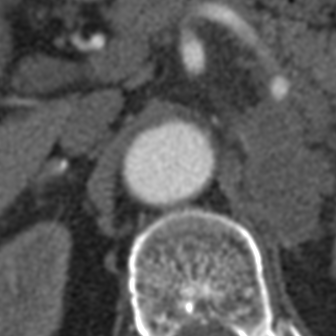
Transverse CT angiogram image through the aorta.
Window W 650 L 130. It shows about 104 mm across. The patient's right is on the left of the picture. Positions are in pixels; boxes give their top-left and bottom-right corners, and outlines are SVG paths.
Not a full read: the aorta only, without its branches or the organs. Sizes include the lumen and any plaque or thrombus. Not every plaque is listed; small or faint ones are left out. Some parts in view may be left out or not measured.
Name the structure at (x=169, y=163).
Contrast-filled lumen of the aorta.
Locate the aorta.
x1=126 y1=123 x2=211 y2=202.
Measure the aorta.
Measuring 28 by 24 mm.
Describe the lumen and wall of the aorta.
Contrast-filled lumen: near 290 HU.
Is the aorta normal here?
Mildly dilated; no dissection or stenosis.